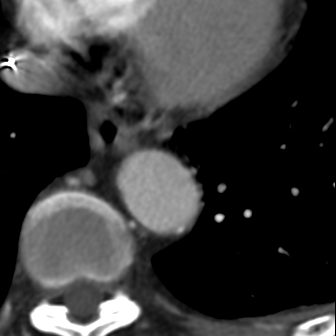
Axial CT angiogram image of the chest.
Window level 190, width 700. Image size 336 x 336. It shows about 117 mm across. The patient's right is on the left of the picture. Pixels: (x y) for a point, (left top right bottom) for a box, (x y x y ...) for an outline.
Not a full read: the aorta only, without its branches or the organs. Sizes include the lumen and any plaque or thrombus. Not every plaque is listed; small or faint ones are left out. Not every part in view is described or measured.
Findings:
Descending aorta (119 152 195 230): not aneurysmal, dissected or narrowed, about 23 mm wide, cut at a slant.
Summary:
No aneurysm, dissection or stenosis here.